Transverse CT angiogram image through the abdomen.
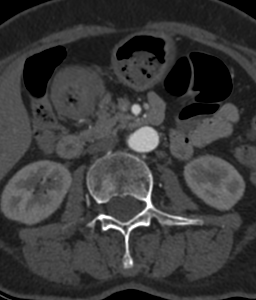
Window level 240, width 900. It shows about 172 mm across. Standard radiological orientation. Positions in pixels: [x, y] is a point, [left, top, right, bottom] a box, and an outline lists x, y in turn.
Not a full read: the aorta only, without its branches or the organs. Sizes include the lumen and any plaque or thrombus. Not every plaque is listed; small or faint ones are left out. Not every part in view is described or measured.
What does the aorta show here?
Abdominal aorta outline [142, 127, 151, 128, 156, 132, 158, 137, 157, 144, 147, 151, 138, 151, 129, 145, 130, 136]: no aneurysm, dissection or stenosis, short axis about 16 mm (oblique cut).